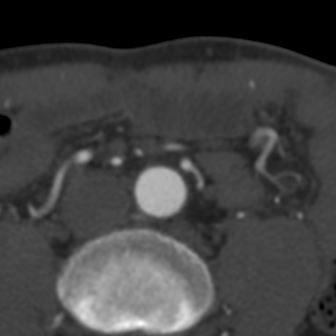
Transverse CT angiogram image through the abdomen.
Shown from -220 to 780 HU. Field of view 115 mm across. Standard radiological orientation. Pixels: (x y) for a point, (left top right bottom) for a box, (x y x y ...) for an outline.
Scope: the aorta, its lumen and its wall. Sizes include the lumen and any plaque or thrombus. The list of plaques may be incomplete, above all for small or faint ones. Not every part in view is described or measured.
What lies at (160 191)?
Lumen of the abdominal aorta.
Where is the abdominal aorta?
(136 168 182 214).
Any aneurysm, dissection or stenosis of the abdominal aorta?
Single lumen, without aneurysm or stenosis.
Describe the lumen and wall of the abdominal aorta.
Lumen: about 470 HU.
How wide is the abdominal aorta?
Diameter about 16 mm.